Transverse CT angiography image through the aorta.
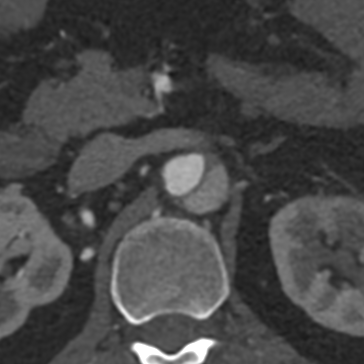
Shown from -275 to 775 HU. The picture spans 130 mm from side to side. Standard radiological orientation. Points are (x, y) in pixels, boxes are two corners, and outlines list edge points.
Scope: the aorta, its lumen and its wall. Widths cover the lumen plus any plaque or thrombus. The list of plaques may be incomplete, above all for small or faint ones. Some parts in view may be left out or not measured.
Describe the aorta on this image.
Aorta outline (195, 151) (213, 153) (222, 162) (226, 176) (224, 197) (213, 208) (203, 212) (191, 210) (180, 197) (172, 195) (163, 178) (163, 168) (171, 158): dissection, with two lumens, diameter about 22 mm. True lumen: outline (191, 153) (203, 157) (199, 182) (189, 193) (182, 191) (173, 195) (165, 187) (163, 168) (171, 158), along the right anterior wall, near 430 HU. False lumen: outline (218, 166) (226, 176) (224, 195) (208, 210) (191, 210) (185, 200) (208, 180) (208, 174), on the left posterior side, about 210 HU. Non-calcified plaque or thrombus: outline (204, 151) (212, 153) (221, 162) (208, 173) (204, 171), on the left anterior side, about 80 HU.